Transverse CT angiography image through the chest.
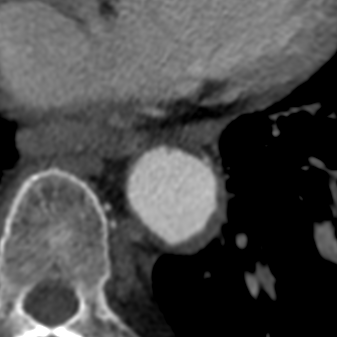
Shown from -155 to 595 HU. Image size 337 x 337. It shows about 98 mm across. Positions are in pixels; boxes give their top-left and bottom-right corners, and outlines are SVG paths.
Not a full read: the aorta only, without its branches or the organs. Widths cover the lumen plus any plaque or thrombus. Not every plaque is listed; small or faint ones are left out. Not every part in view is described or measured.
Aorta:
Descending thoracic aorta outline M160 148H198L223 173V218L198 243H169L161 239L130 199L134 169L146 155Z: single lumen, without aneurysm or stenosis, measuring 30 by 27 mm. Contrast-filled lumen: (x=173, y=194), near 360 HU. Non-calcified wall material: (x=197, y=154), on the left anterior side; (x=213, y=221), on the left posterior side.
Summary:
No aneurysm, dissection or stenosis here. Non-calcified plaque or thrombus.